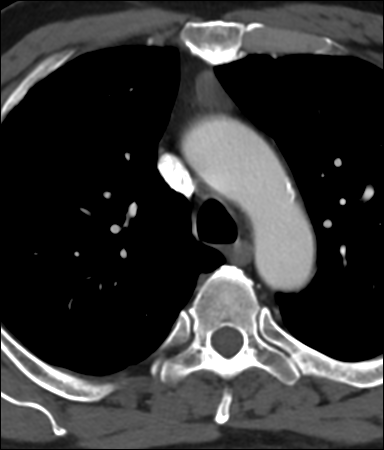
Transverse CT angiogram image through the upper chest.
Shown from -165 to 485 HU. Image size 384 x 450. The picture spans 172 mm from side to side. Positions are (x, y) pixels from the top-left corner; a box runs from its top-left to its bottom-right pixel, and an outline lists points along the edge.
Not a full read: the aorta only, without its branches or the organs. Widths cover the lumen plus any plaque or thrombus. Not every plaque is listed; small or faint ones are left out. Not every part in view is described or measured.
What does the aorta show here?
Aortic arch: outline (213, 122) (234, 123) (251, 132) (272, 153) (282, 174) (290, 180) (293, 203) (311, 237) (309, 268) (301, 282) (273, 285) (266, 280) (258, 267) (252, 216) (241, 210) (234, 198) (213, 188) (189, 161) (185, 151) (188, 136) (204, 123)
- finding: single lumen, without aneurysm or stenosis
- size: seen along its length, about 29 mm in width
- wall calcification: (288, 186)